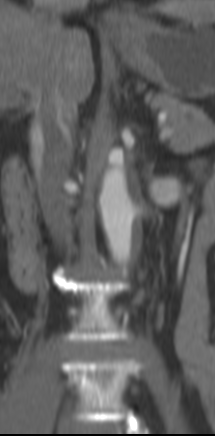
CT angiogram of the abdomen, coronal view.
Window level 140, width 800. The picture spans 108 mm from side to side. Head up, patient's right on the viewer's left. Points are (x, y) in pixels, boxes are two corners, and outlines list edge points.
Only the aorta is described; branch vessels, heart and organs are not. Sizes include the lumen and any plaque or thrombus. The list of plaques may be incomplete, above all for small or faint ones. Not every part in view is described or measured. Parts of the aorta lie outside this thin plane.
Aorta:
Abdominal aorta (95, 150)-(145, 271): non-enhancing wall thickening beside a narrowed lumen, up to about 23 mm wide on this picture. Contrast-filled lumen: (117, 211), about 290 HU. Wall thickening: (101, 183); (133, 186).
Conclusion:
Non-enhancing wall thickening of the abdominal aorta.